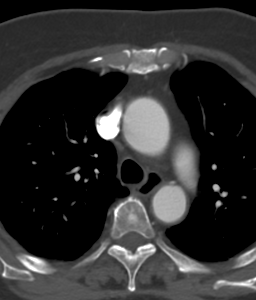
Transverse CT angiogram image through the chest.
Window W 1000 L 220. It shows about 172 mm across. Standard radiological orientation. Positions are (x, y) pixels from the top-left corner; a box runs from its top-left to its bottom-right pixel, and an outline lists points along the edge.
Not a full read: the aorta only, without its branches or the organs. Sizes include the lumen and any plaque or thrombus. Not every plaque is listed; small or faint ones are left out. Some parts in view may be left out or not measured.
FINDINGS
Ascending aorta (123, 98)-(169, 154): no aneurysm, dissection or stenosis, about 31 mm wide, cut at a slant.
Descending thoracic aorta (152, 185)-(185, 221): single lumen, without aneurysm or stenosis, about 24 mm across.
Conclusion:
No aneurysm, dissection or stenosis here.